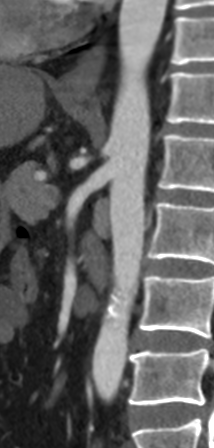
Sagittal CT angiography reformat of the abdominal aorta.
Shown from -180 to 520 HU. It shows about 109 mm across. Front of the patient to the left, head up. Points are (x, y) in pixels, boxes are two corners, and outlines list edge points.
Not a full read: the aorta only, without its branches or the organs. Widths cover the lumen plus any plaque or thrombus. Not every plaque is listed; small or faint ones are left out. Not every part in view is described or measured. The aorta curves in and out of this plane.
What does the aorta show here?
Aorta from the descending thoracic part to the abdominal part: outline (123, 0) (167, 0) (142, 76) (148, 115) (142, 196) (144, 218) (139, 272) (128, 307) (126, 358) (114, 393) (110, 398) (103, 398) (95, 384) (93, 364) (110, 294) (116, 286) (107, 141) (123, 83) (120, 45)
- finding: not aneurysmal, dissected or narrowed
- size: up to about 21 mm wide on this picture
- wall calcification: (110, 309)